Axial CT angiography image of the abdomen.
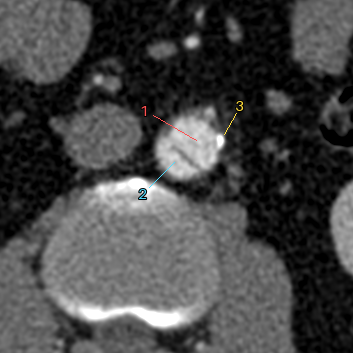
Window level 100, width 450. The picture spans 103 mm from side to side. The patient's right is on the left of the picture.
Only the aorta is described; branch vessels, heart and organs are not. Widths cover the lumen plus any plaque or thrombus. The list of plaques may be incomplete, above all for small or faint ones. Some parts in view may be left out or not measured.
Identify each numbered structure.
1. True lumen of the abdominal aorta.
2. False lumen of the abdominal aorta.
3. Wall calcification in the abdominal aorta.
Dissection of the abdominal aorta. Calcified plaque.